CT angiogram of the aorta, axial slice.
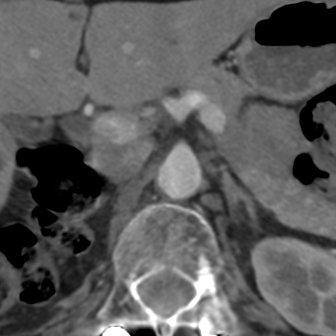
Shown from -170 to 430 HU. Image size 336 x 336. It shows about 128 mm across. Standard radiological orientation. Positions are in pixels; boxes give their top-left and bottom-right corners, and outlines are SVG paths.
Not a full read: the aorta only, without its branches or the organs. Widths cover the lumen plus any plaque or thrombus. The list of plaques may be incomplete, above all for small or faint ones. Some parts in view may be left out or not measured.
FINDINGS
Aorta x1=159 y1=151 x2=201 y2=197: no aneurysm, dissection or stenosis, 18 x 16 mm. Patent lumen: about 220 HU.
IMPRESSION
No aneurysm, dissection or stenosis here.